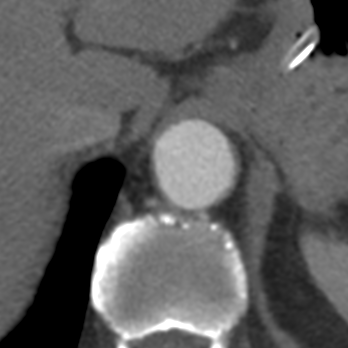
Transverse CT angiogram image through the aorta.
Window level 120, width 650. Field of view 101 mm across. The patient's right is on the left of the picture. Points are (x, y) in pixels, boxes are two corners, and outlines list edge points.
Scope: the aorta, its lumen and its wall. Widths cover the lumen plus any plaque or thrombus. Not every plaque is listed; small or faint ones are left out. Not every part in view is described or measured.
FINDINGS
Aorta (156, 122)-(231, 206): no aneurysm, dissection or stenosis, 25 x 22 mm.
Impression:
No aneurysm, dissection or stenosis here.